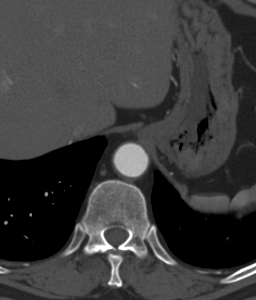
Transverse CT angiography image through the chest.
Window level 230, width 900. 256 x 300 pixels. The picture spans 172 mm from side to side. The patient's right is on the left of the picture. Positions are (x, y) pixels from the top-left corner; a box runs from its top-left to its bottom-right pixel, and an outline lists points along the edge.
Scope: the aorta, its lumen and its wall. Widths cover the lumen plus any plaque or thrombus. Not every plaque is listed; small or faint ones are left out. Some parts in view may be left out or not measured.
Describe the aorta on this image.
[{"segment": "descending thoracic aorta", "location": "(112, 143)-(147, 180)", "finding": "not aneurysmal, dissected or narrowed", "size": "measuring 25 by 24 mm", "patent lumen": "about 420 HU"}]